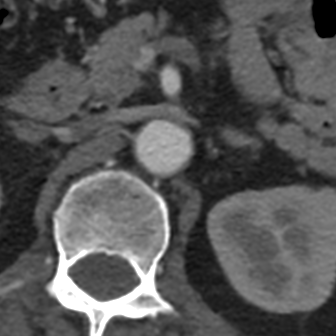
Axial CT angiogram image of the aorta.
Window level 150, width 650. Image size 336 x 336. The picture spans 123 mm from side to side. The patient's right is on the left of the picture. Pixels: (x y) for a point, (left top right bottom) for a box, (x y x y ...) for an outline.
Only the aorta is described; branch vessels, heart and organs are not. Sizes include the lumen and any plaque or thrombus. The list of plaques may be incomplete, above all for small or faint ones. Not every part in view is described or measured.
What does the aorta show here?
Aorta (136 122 189 170): single lumen, without aneurysm or stenosis, measuring 20 by 18 mm. Patent lumen: near 250 HU.